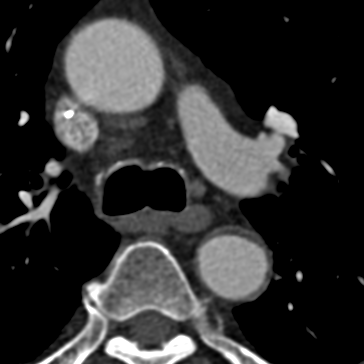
Transverse CT angiography image through the chest.
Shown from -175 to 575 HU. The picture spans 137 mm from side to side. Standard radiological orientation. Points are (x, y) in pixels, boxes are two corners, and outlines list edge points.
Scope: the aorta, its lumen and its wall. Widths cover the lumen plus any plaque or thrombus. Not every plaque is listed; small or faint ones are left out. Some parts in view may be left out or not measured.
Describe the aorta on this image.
Ascending aorta outline (102, 20) (119, 20) (135, 25) (157, 49) (162, 65) (160, 87) (149, 103) (135, 110) (113, 112) (87, 105) (77, 97) (68, 81) (67, 52) (70, 43) (86, 27): borderline in width, below aneurysm size; no dissection or stenosis, 37 x 34 mm. Lumen: about 300 HU.
Descending aorta outline (217, 227) (240, 227) (256, 234) (266, 247) (266, 281) (255, 294) (245, 298) (228, 298) (213, 290) (202, 277) (199, 250) (206, 234): single lumen, without aneurysm or stenosis, 29 x 26 mm. Non-calcified wall material: outline (217, 227) (240, 227) (256, 234) (265, 247) (260, 248) (237, 235) (220, 235) (207, 240) (206, 234), along the anterior wall, near 30 HU.